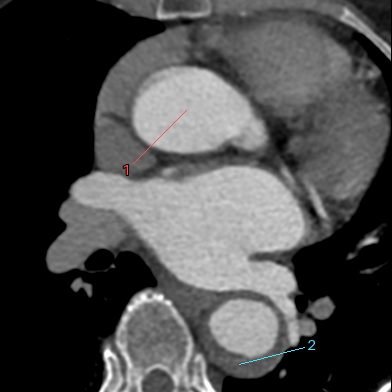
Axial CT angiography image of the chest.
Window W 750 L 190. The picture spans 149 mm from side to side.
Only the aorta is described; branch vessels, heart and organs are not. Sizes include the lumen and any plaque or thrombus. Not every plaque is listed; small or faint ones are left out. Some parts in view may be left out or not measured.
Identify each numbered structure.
1. Contrast-filled lumen of the ascending aorta.
2. Non-calcified wall material in the descending thoracic aorta.
Mild dilatation of the descending thoracic aorta. Atherosclerosis, with non-calcified plaque or thrombus.